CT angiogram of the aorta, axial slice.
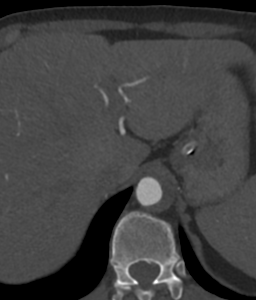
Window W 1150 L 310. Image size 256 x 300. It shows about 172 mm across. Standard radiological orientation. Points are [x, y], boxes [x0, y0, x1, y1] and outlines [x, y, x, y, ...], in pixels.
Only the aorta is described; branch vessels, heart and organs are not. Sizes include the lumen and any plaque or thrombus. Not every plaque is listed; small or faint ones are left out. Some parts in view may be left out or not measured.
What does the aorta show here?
[{"segment": "aorta", "location": "[136, 174, 174, 212]", "finding": "dissection", "size": "26 x 25 mm", "true lumen": "outline [147, 176, 154, 178, 159, 183, 162, 193, 160, 199, 156, 203, 142, 205, 137, 199, 136, 188, 140, 180], along the right wall, near 460 HU", "false lumen": "outline [153, 174, 165, 177, 171, 183, 174, 191, 171, 203, 165, 209, 157, 212, 149, 211, 143, 207, 156, 204, 162, 197, 163, 191, 161, 185, 152, 176], along the left wall, about 40 HU"}]